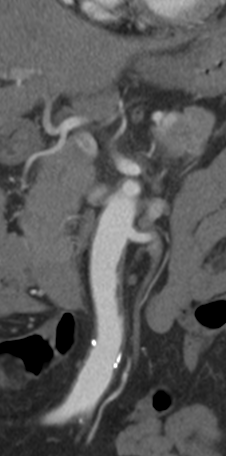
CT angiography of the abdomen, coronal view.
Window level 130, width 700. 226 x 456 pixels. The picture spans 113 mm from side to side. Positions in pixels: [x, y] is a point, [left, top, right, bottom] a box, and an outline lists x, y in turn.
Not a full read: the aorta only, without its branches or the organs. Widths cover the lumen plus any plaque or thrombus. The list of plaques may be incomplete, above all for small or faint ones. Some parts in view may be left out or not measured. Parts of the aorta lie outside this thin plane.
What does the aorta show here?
Abdominal aorta outline [126, 182, 134, 182, 139, 189, 133, 196, 131, 220, 138, 236, 130, 237, 123, 246, 119, 300, 125, 320, 117, 368, 90, 410, 64, 415, 60, 408, 99, 334, 91, 279, 96, 232, 108, 198]: not aneurysmal, dissected or narrowed, greatest width here about 16 mm. Non-calcified plaque or thrombus: [118, 295]. Wall calcification: [115, 365].